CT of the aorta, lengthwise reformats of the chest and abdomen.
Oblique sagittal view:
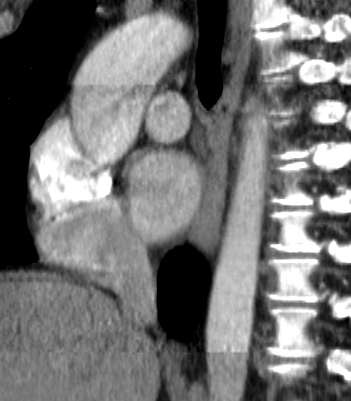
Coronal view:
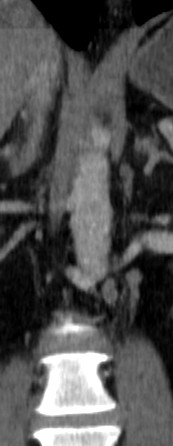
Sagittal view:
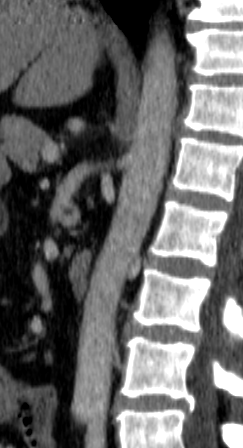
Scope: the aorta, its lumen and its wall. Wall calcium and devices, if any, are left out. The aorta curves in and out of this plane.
Impression:
Contrast-enhanced, arterial phase. The aortic blood measures about 130 HU. Normal aorta; the patient is younger than 30.